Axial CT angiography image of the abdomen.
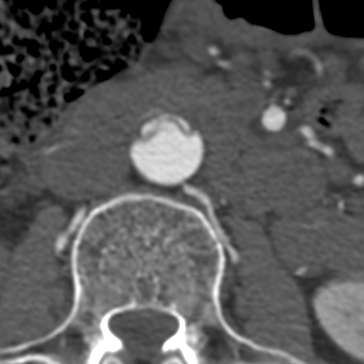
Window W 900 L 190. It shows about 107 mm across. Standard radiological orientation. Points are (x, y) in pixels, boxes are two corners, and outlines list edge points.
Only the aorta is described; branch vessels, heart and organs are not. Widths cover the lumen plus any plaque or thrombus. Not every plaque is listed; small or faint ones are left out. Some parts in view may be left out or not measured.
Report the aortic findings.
Abdominal aorta (132, 119)-(202, 182): dissected, with a true and a false lumen, measuring 20 by 19 mm. True lumen: (155, 123), on the right anterior side, about 340 HU. False lumen: (170, 156), near 480 HU.